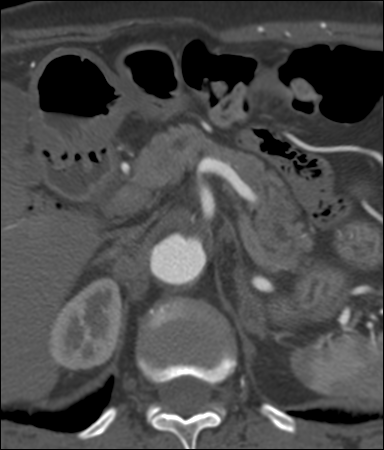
CT angiogram of the aorta, axial slice.
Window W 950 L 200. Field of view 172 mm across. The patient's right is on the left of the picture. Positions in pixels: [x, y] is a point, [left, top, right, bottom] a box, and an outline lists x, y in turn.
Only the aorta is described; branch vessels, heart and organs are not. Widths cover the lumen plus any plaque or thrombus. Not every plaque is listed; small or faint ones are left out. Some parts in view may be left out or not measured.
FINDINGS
Aorta [150, 234, 204, 284]: not aneurysmal, dissected or narrowed, about 24 mm across.
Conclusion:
No aneurysm, dissection or stenosis here.